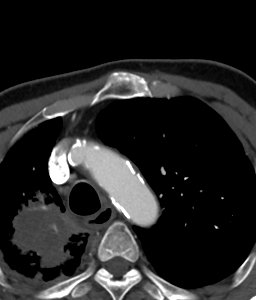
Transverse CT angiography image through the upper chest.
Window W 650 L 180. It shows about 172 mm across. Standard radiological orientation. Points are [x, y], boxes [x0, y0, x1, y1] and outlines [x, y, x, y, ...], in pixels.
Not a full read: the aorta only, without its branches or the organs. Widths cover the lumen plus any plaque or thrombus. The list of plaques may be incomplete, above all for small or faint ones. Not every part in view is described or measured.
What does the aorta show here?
Aortic arch: outline [76, 139, 97, 143, 110, 150, 125, 159, 139, 173, 157, 206, 156, 217, 150, 224, 138, 224, 127, 218, 110, 202, 109, 194, 87, 168, 81, 163, 72, 165, 68, 162, 67, 151]
- finding: no aneurysm, dissection or stenosis
- size: seen along its length, about 26 mm in width
- calcified plaque: [70, 161]; [78, 143]; [125, 213]; [128, 163]; [141, 180]